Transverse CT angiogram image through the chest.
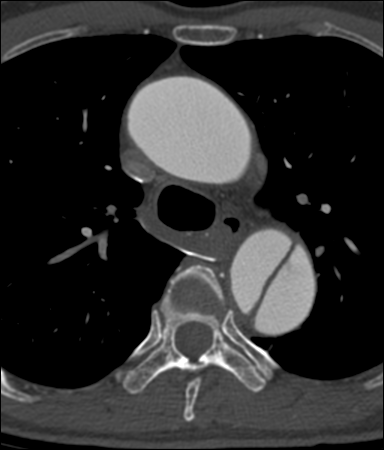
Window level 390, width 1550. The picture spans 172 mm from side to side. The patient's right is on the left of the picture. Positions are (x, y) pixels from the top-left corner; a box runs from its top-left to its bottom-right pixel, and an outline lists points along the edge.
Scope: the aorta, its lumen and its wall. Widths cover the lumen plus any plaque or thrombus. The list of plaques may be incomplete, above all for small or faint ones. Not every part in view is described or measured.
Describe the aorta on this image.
Ascending aorta (128, 77)-(251, 183): mild dilatation, about 44 mm wide, cut at a slant. Contrast-filled lumen: about 630 HU.
Descending thoracic aorta (230, 228)-(315, 335): dissection, short axis about 37 mm (oblique cut). True lumen: outline (263, 228) (275, 228) (286, 233) (290, 237) (290, 249) (267, 278) (255, 305) (243, 313) (231, 293) (230, 276) (239, 261) (246, 239), along the right anterior wall, about 620 HU. False lumen: outline (296, 243) (300, 243) (308, 254) (308, 260) (304, 262) (311, 263) (314, 278) (309, 280) (315, 282) (314, 293) (310, 294) (313, 295) (312, 304) (309, 306) (308, 314) (293, 329) (276, 335) (267, 335) (254, 328) (254, 316) (260, 308) (267, 287) (282, 264) (288, 260), on the left posterior side, about 620 HU.
The ascending aorta is spared here and on the rest of the scan: Stanford type B.